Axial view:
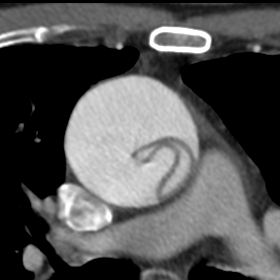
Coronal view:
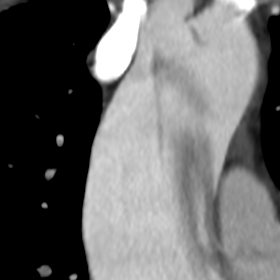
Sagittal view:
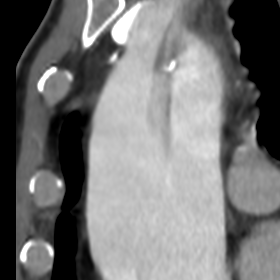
CT angiogram close-ups of the aorta: axial, coronal and sagittal.
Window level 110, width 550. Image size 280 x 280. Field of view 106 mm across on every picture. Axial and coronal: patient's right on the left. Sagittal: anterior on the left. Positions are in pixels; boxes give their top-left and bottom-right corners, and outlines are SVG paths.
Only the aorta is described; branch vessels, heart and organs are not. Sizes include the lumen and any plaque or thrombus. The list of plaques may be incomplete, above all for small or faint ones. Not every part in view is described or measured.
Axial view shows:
Ascending aorta x1=66 y1=77 x2=196 y2=205: dissected and aneurysmal, diameter about 49 mm. True lumen: outline M182 150L189 158L187 171L166 192L165 185L180 163Z, on the left posterior side. False lumen: (x=115, y=123), nearly circumferential, near 260 HU.
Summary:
Aneurysm with dissection of the ascending aorta. Stanford type A dissection, since it involves the ascending aorta.